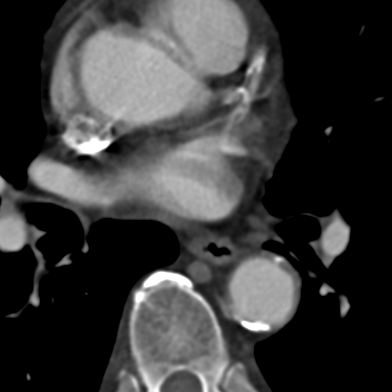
Transverse CT angiography image through the chest.
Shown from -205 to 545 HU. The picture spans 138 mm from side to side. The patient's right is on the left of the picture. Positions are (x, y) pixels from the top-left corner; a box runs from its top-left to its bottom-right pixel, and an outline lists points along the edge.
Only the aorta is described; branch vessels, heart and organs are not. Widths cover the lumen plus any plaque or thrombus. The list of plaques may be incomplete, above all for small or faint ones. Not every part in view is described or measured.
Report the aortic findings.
Ascending aorta (81, 30)-(202, 124): not aneurysmal, dissected or narrowed, short axis about 32 mm (oblique cut).
Descending aorta (226, 254)-(300, 330): single lumen, without aneurysm or stenosis, diameter about 27 mm. Patent lumen: (263, 292), near 280 HU. Non-calcified plaque or thrombus: (296, 284), on the left side, near 80 HU. Calcified plaque: (250, 326), along the posterior wall.